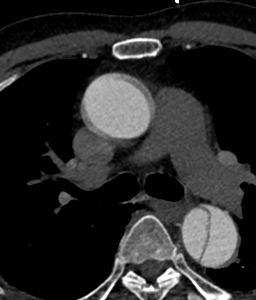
CT angiography of the chest, axial slice.
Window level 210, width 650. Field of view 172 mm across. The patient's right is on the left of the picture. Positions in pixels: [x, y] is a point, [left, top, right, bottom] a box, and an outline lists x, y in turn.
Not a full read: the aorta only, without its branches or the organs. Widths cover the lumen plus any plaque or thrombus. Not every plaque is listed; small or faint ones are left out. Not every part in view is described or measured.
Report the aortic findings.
Ascending aorta: outline [108, 74, 126, 76, 129, 82, 144, 96, 148, 104, 149, 121, 146, 128, 138, 135, 131, 137, 116, 137, 103, 133, 95, 128, 87, 115, 84, 105, 84, 97, 87, 89, 96, 79]
- finding: mildly dilated
- size: about 43 mm across
- contrast-filled lumen: near 310 HU
Descending aorta: outline [203, 206, 211, 206, 225, 212, 230, 218, 236, 232, 236, 242, 233, 252, 226, 260, 215, 266, 204, 265, 193, 257, 187, 250, 183, 241, 182, 226, 185, 217, 192, 210, 199, 209]
- finding: dissection
- size: measuring 41 by 36 mm
- true lumen: outline [194, 209, 201, 209, 207, 214, 207, 224, 205, 226, 207, 230, 206, 239, 198, 259, 193, 257, 187, 250, 182, 233, 185, 217], along the right wall
- false lumen: outline [208, 206, 225, 212, 230, 218, 236, 232, 236, 242, 233, 252, 226, 260, 215, 266, 205, 265, 205, 261, 202, 259, 208, 246, 210, 236, 208, 230, 210, 224, 208, 221, 210, 220, 211, 213], on the left side, near 320 HU
The ascending aorta is spared here and on the rest of the scan: Stanford type B.